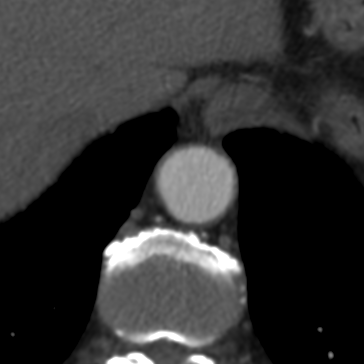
Axial CT angiography image of the aorta.
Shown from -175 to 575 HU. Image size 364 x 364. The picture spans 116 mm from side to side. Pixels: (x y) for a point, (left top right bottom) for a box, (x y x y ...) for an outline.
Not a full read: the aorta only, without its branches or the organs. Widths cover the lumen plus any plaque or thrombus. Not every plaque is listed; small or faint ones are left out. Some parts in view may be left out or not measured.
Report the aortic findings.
Aorta: outline (186 148 209 148 232 169 230 199 206 221 177 218 158 187 162 165 177 150)
- finding: single lumen, without aneurysm or stenosis
- size: 24 x 24 mm